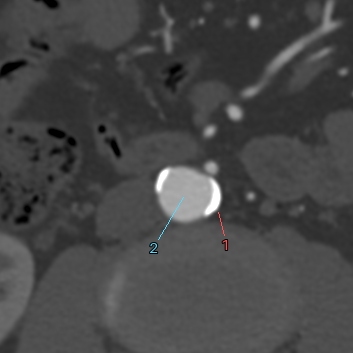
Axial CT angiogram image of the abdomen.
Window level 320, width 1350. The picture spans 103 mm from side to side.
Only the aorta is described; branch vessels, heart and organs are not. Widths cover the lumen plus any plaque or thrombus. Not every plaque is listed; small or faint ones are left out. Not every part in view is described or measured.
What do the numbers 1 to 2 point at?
1. Wall calcification in the abdominal aorta.
2. Patent lumen of the abdominal aorta.
No aneurysm, dissection or stenosis here. Atherosclerosis, with calcified plaque.